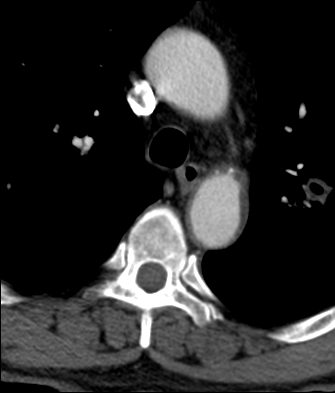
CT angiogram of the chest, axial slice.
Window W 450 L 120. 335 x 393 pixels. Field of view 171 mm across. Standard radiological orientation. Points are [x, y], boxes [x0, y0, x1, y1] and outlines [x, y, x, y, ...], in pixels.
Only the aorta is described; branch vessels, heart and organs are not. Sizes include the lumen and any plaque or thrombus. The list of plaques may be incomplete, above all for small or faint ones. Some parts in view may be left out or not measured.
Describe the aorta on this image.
Ascending aorta [145, 29, 228, 118]: borderline in width, below aneurysm size; no dissection or stenosis, about 38 mm wide, cut at a slant. Contrast-filled lumen: about 220 HU.
Descending thoracic aorta [187, 168, 248, 247]: wider than usual, about 32 mm wide, cut at a slant. Contrast-filled lumen: outline [216, 169, 222, 173, 231, 174, 239, 182, 240, 219, 233, 238, 227, 244, 220, 247, 205, 247, 193, 234, 189, 222, 189, 211, 199, 184, 207, 177, 212, 176], near 210 HU. Non-calcified plaque or thrombus: outline [237, 170, 244, 176, 248, 185, 248, 218, 240, 237, 231, 244, 241, 219, 241, 185, 234, 177], on the left side, about 20 HU.